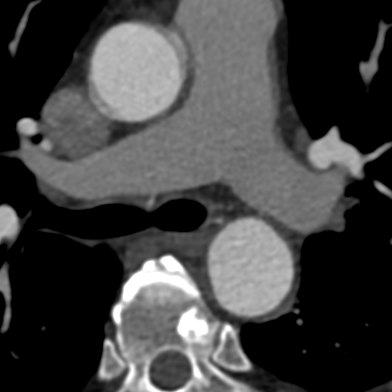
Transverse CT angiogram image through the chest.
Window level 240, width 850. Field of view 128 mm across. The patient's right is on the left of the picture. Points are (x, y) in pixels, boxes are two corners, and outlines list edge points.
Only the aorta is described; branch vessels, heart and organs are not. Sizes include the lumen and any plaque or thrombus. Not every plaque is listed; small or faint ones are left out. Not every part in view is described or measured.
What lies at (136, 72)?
Lumen of the ascending aorta.
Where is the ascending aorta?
Outline (127, 22) (169, 30) (186, 55) (186, 75) (175, 100) (160, 115) (144, 121) (110, 119) (95, 106) (89, 94) (91, 56) (97, 42) (113, 26).
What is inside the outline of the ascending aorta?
Lumen: near 410 HU.
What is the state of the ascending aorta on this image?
Not aneurysmal, dissected or narrowed.
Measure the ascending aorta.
Diameter about 33 mm.
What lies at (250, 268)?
Lumen of the descending aorta.
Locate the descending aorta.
Outline (240, 218) (263, 220) (286, 243) (292, 255) (290, 290) (263, 315) (236, 315) (224, 309) (213, 294) (209, 278) (209, 247) (230, 222).
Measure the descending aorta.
Diameter about 30 mm.
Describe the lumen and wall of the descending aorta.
Lumen: near 380 HU.
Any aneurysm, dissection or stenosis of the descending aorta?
No aneurysm, dissection or stenosis.